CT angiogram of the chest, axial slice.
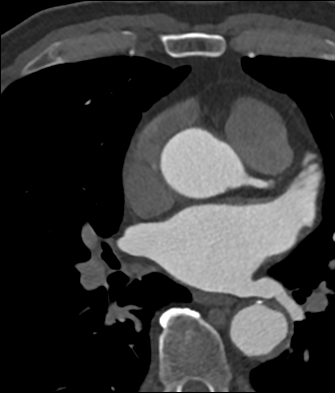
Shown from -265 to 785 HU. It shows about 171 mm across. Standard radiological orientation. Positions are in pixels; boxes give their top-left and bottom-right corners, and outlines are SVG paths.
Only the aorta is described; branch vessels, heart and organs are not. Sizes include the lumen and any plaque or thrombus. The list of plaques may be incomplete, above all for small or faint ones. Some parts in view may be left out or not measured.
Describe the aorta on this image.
Descending thoracic aorta outline M257 301H263L282 313L286 321V337L277 350L269 354L248 357L232 340L231 327L234 316Z: no aneurysm, dissection or stenosis, about 28 mm across. Calcified plaque: (x=259, y=302), along the anterior wall.